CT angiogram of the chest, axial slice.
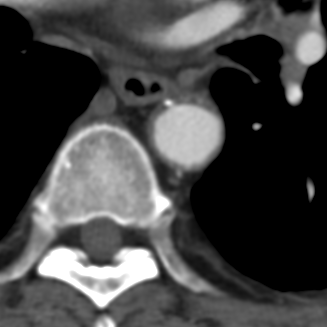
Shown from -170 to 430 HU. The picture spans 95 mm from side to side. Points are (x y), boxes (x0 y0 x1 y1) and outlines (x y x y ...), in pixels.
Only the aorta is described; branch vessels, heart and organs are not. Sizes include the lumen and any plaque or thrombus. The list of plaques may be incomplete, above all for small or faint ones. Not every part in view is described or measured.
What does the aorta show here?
[{"segment": "descending thoracic aorta", "location": "(150 97 221 167)", "finding": "single lumen, without aneurysm or stenosis", "size": "diameter about 21 mm", "lumen": "outline (173 104 199 106 215 115 221 126 218 144 197 165 185 167 169 160 155 144 155 120), about 290 HU", "non-calcified wall material": "(194 101), on the anterior side"}]